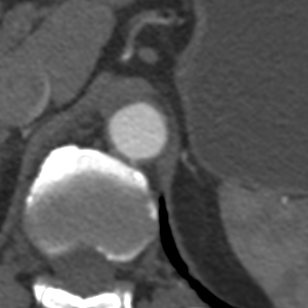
CT angiography of the aorta, axial slice.
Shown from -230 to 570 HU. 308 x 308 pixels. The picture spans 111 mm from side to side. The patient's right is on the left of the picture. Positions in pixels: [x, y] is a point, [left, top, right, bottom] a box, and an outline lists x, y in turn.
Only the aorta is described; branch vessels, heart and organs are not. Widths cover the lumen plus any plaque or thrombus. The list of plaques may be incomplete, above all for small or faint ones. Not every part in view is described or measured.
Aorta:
Aorta [110, 104, 165, 158]: not aneurysmal, dissected or narrowed, measuring 20 by 20 mm.
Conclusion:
No aneurysm, dissection or stenosis here.